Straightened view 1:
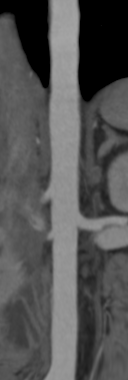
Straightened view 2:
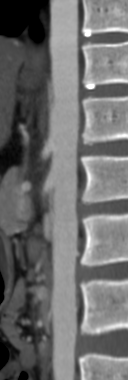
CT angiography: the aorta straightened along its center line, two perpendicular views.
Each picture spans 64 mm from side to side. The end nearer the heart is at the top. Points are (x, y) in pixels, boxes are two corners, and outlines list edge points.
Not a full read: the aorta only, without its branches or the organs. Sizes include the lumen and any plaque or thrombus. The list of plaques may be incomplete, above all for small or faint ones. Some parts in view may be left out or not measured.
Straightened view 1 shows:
Aorta from the descending thoracic part to the abdominal part outline (52, 0) (75, 0) (77, 12) (75, 73) (79, 127) (76, 154) (76, 203) (82, 222) (75, 228) (76, 337) (73, 379) (45, 379) (52, 365) (54, 305) (53, 201) (48, 193) (52, 180) (50, 132) (53, 62) (50, 41): not aneurysmal, dissected or narrowed, up to about 14 mm wide on this picture.
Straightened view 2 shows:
Aorta from the descending thoracic part to the abdominal part outline (53, 0) (76, 0) (78, 123) (73, 274) (76, 332) (72, 379) (56, 379) (53, 368) (54, 242) (51, 215) (54, 192) (47, 182) (53, 164) (53, 156) (47, 148) (54, 100) (50, 48): no aneurysm, dissection or stenosis, greatest width here about 14 mm.
Summary:
No aneurysm, dissection or stenosis here.